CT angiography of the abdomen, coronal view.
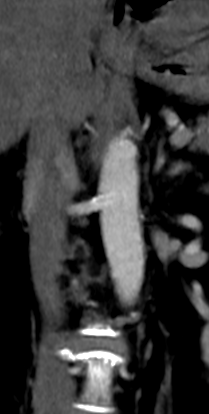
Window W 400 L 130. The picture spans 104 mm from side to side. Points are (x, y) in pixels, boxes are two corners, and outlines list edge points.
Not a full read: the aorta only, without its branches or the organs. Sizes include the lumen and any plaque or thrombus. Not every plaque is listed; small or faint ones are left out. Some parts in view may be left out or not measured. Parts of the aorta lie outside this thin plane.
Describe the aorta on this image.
Abdominal aorta (99, 138)-(145, 299): not aneurysmal, dissected or narrowed, only partly in this plane.